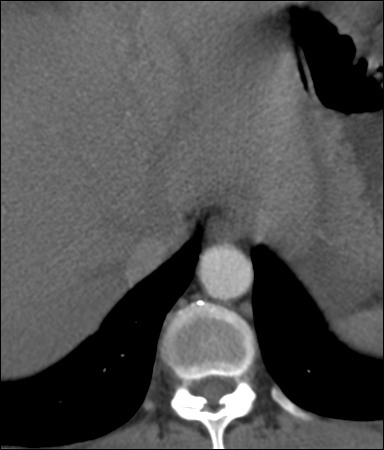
CT angiography of the aorta, axial slice.
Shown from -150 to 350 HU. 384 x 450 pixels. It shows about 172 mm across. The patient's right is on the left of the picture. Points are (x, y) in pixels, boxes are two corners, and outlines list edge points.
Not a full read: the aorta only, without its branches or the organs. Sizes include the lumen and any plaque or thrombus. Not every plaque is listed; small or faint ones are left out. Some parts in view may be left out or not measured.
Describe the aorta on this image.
Aorta (201, 245)-(251, 299): single lumen, without aneurysm or stenosis, 25 x 23 mm. Patent lumen: near 190 HU.